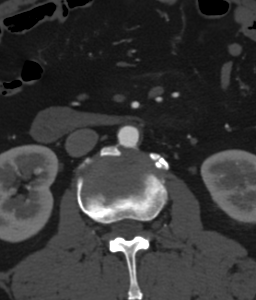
Axial CT angiogram image of the abdomen.
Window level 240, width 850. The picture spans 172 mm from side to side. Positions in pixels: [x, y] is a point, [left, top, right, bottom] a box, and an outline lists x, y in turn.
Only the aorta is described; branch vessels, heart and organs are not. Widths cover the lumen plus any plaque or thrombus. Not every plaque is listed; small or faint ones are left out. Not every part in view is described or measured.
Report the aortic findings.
[{"segment": "abdominal aorta", "location": "[118, 126, 138, 147]", "finding": "not aneurysmal, dissected or narrowed", "size": "about 14 mm across"}]